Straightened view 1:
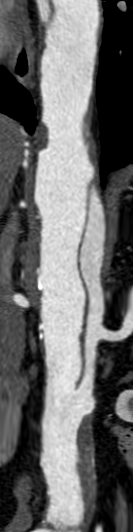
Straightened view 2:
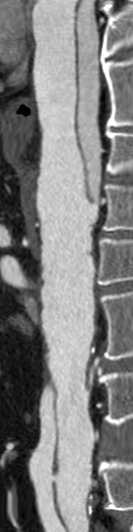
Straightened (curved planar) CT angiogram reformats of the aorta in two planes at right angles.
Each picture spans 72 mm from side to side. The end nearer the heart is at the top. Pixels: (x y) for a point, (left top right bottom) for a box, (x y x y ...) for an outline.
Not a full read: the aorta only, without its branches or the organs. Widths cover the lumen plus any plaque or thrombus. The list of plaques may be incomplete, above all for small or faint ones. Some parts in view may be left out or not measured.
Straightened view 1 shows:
[{"segment": "aorta from the descending thoracic part to the abdominal part", "location": "(30 0 110 531)", "finding": "dissection", "size": "up to about 35 mm wide on this picture", "true lumen": "outline (89 193 98 194 104 210 104 255 99 276 102 325 110 332 109 339 101 338 96 345 94 403 80 402 81 395 76 391 83 381 83 345 90 310 80 279 83 265 76 253 91 221)", "false lumen": "(66 101), near 380 HU", "non-calcified plaque or thrombus": "outline (40 125 43 125 46 129 46 143 43 148 39 148 36 143 37 127); outline (86 416 92 419 89 425 93 430 90 437 94 453 90 456 90 460 95 469 89 475 90 483 87 486 83 485 79 471 81 452 78 444 78 437 85 427 84 418)"}]
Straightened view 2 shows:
[{"segment": "aorta from the descending thoracic part to the abdominal part", "location": "(29 0 103 531)", "finding": "dissected, with a true and a false lumen", "size": "up to about 35 mm wide on this picture", "true lumen": "(42 468); (88 82)", "false lumen": "(66 240), about 380 HU"}]
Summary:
Dissection of the descending aorta and abdominal aorta.